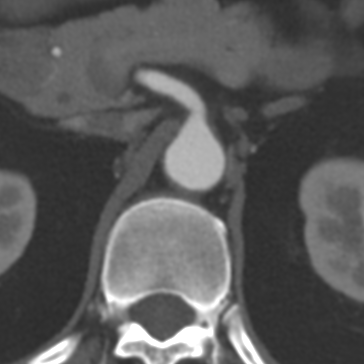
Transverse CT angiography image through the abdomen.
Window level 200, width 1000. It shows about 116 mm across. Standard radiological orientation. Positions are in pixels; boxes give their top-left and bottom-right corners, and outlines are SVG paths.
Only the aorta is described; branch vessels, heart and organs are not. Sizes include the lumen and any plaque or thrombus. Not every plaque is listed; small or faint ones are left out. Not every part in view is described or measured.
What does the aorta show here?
Abdominal aorta x1=165 y1=129 x2=225 y2=189: not aneurysmal, dissected or narrowed, measuring 20 by 19 mm.